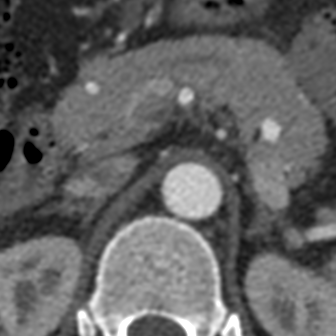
Axial CT angiography image of the aorta.
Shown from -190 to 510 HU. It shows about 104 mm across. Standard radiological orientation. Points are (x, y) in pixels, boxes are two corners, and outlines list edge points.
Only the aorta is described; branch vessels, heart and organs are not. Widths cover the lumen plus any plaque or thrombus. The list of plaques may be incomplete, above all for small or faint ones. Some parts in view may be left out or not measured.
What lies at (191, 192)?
Patent lumen of the aorta.
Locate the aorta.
(164, 166)-(217, 219).
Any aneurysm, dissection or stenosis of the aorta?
Normal.
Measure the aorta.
About 17 mm across.
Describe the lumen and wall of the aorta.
Patent lumen: about 350 HU.